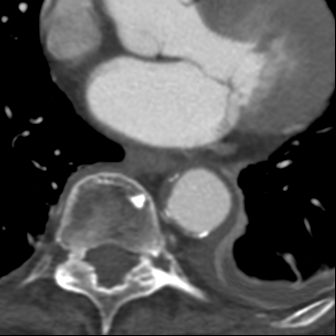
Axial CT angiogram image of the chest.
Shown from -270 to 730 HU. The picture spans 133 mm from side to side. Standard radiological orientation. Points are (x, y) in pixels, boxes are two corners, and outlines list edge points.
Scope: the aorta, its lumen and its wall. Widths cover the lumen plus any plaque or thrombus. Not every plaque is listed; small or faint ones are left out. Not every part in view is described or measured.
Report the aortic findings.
Descending thoracic aorta outline (195, 161) (214, 164) (228, 175) (235, 187) (235, 211) (223, 228) (208, 236) (187, 235) (175, 228) (164, 214) (161, 202) (164, 184) (171, 173): single lumen, without aneurysm or stenosis, about 30 mm across. Contrast-filled lumen: outline (197, 168) (211, 171) (223, 183) (230, 194) (230, 209) (225, 219) (213, 229) (209, 226) (199, 231) (188, 231) (173, 219) (173, 212) (166, 206) (166, 202) (183, 173). Non-calcified plaque or thrombus: (167, 190), on the right side; (223, 177), on the left anterior side. Calcified plaque: (204, 233), along the posterior wall.